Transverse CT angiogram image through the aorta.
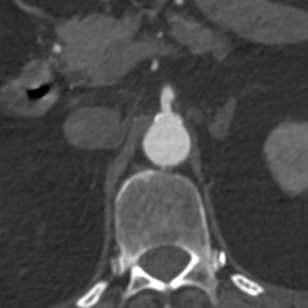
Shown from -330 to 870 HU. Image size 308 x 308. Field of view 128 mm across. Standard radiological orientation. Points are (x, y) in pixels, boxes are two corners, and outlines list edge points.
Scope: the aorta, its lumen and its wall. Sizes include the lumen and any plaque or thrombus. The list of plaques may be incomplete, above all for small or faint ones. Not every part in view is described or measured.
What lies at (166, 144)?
Lumen of the aorta.
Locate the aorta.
Outline (163, 105) (175, 106) (180, 111) (183, 126) (190, 137) (188, 155) (179, 163) (167, 167) (152, 162) (142, 147) (150, 118).
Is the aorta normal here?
Not aneurysmal, dissected or narrowed.
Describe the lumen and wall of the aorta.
Lumen: near 550 HU.
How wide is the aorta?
About 19 mm wide, cut at a slant.